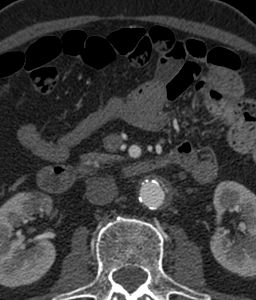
Transverse CT angiography image through the abdomen.
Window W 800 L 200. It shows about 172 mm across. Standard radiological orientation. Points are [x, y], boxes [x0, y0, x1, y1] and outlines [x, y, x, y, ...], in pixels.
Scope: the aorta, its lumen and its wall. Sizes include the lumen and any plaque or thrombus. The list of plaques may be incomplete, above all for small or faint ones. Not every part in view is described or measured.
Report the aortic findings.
Abdominal aorta outline [155, 178, 165, 180, 172, 189, 172, 199, 163, 209, 151, 209, 146, 207, 139, 199, 142, 183, 146, 179]: dissection, with two lumens, about 22 mm across. True lumen: outline [148, 182, 155, 183, 161, 188, 164, 194, 162, 202, 157, 208, 146, 205, 142, 201, 143, 197, 139, 194, 142, 184], along the right wall, about 300 HU. False lumen: outline [157, 178, 165, 180, 172, 189, 172, 199, 163, 209, 159, 209, 159, 206, 163, 202, 165, 194], on the left side, near 60 HU. Wall calcification: [140, 199], on the right side; [146, 181], on the right anterior side; [152, 208], along the posterior wall; [153, 181], on the anterior side.